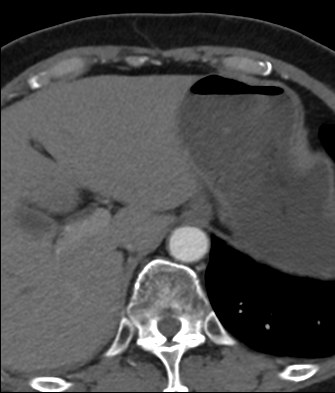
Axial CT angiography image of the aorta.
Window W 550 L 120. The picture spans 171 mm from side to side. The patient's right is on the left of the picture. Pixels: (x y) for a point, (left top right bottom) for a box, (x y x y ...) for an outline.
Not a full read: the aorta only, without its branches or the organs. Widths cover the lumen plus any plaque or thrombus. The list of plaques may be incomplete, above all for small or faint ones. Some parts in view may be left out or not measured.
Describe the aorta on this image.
Aorta (165 227 206 261): no aneurysm, dissection or stenosis, measuring 22 by 18 mm. Lumen: about 250 HU. Non-calcified wall material: (167 246), on the right side, near 40 HU.